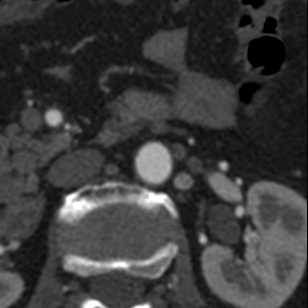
CT angiography of the abdomen, axial slice.
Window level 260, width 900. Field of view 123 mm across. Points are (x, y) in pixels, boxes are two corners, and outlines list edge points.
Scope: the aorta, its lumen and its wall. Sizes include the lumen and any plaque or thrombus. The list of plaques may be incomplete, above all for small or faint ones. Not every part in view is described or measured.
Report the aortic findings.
[{"segment": "abdominal aorta", "location": "(137, 143)-(170, 181)", "finding": "no aneurysm, dissection or stenosis", "size": "measuring 16 by 14 mm"}]